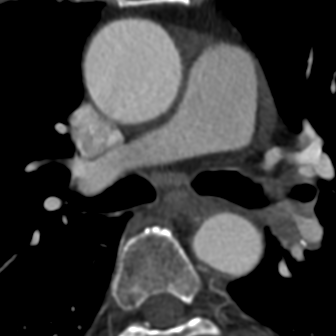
Axial CT angiogram image of the chest.
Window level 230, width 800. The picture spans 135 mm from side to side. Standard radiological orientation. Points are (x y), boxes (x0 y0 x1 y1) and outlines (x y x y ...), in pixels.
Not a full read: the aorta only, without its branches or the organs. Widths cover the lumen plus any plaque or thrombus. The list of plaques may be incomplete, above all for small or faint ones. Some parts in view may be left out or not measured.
FINDINGS
Ascending aorta (85 18 181 123): mildly dilated, measuring 42 by 39 mm.
Descending aorta (193 213 261 273): single lumen, without aneurysm or stenosis, measuring 28 by 24 mm. Lumen: about 340 HU.
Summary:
Mild dilatation of the ascending aorta.